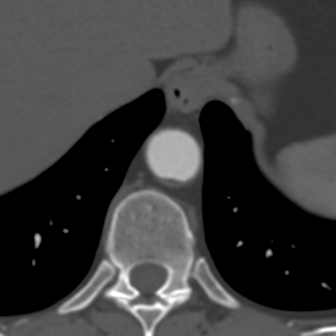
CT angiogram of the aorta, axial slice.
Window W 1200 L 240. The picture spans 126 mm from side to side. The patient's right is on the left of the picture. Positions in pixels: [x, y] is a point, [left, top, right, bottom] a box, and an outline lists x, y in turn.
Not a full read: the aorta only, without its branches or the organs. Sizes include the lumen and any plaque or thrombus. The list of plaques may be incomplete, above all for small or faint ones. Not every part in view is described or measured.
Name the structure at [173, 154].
Contrast-filled lumen of the aorta.
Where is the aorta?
[146, 129, 200, 186].
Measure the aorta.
About 21 mm across.
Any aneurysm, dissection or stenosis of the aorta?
No aneurysm, dissection or stenosis.
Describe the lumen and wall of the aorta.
Contrast-filled lumen: near 470 HU. Non-calcified wall material: [170, 182], on the posterior side.